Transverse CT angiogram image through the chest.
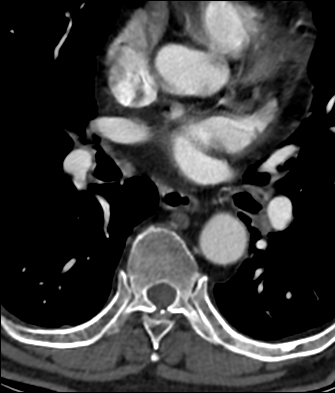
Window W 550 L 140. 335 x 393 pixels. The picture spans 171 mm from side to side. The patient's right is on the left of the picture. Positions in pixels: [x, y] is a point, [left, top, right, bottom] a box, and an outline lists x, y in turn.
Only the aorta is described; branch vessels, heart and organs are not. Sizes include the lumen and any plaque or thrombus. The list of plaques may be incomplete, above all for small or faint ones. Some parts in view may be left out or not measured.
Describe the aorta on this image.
Descending thoracic aorta: outline [220, 214, 230, 215, 244, 228, 243, 253, 233, 261, 212, 261, 200, 247, 200, 236, 203, 229, 213, 217]
- finding: no aneurysm, dissection or stenosis
- size: 25 x 24 mm
- lumen: near 250 HU